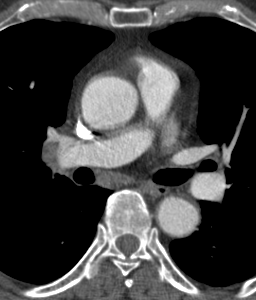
Transverse CT angiogram image through the chest.
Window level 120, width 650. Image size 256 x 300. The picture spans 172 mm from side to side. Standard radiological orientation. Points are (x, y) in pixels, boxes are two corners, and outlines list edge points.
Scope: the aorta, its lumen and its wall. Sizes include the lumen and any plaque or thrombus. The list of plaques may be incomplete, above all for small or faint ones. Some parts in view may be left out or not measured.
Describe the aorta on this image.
Ascending aorta: outline (96, 76) (118, 77) (129, 82) (136, 90) (137, 104) (133, 114) (123, 125) (117, 127) (97, 126) (90, 123) (82, 116) (81, 100) (83, 92) (88, 83)
- finding: borderline calibre; not dissected or narrowed
- size: measuring 39 by 35 mm
- patent lumen: about 290 HU
Descending aorta: outline (167, 197) (181, 198) (195, 208) (197, 212) (197, 223) (188, 233) (173, 235) (160, 226) (158, 209) (160, 204)
- finding: single lumen, without aneurysm or stenosis
- size: measuring 28 by 25 mm